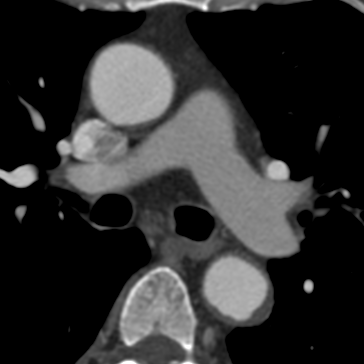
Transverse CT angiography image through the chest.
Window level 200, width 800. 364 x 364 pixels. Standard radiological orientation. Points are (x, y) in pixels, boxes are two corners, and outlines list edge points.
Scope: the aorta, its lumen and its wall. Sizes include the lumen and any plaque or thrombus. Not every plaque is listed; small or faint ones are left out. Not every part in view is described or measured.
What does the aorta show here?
Ascending aorta: outline (116, 45) (141, 47) (166, 68) (171, 80) (171, 97) (156, 116) (137, 122) (113, 122) (95, 104) (91, 89) (95, 64) (107, 49)
- finding: not aneurysmal, dissected or narrowed
Descending aorta: outline (221, 258) (242, 260) (263, 277) (269, 290) (269, 304) (258, 320) (249, 324) (232, 324) (210, 311) (203, 297) (203, 285) (212, 265)
- finding: single lumen, without aneurysm or stenosis
- contrast-filled lumen: outline (221, 258) (242, 260) (265, 281) (263, 299) (246, 318) (223, 313) (210, 302) (205, 292) (207, 273), about 330 HU
- non-calcified wall material: outline (266, 295) (269, 296) (269, 304) (265, 313) (249, 324) (232, 324) (214, 315) (209, 307) (215, 305) (223, 314) (246, 319), along the posterior wall, near 40 HU